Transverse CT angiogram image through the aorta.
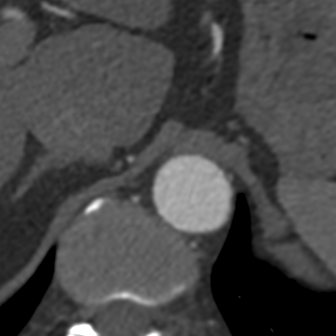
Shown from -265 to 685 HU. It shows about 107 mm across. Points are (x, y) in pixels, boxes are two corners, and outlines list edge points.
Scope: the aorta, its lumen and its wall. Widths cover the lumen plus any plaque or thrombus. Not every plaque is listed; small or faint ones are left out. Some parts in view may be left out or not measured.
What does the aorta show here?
[{"segment": "aorta", "location": "(153, 155)-(230, 230)", "finding": "unremarkable", "size": "about 25 mm across", "patent lumen": "about 340 HU"}]